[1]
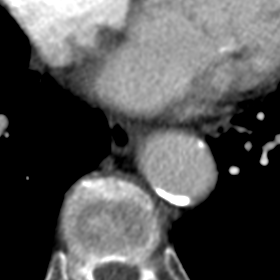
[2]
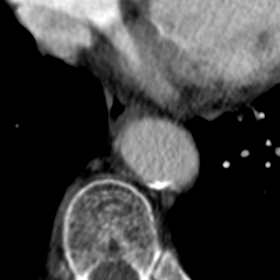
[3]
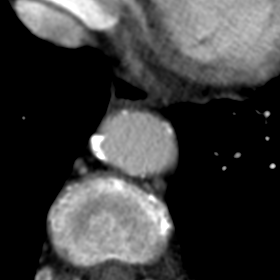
Consecutive axial CT angiogram images running from head to feet.
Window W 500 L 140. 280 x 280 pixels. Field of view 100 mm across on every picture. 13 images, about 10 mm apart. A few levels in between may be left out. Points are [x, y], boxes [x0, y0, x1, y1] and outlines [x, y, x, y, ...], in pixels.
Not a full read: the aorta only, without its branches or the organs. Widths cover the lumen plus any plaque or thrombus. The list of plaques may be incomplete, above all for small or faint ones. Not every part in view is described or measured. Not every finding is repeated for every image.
Image 1. Descending thoracic aorta outline [167, 132, 181, 132, 199, 138, 212, 155, 216, 184, 193, 207, 167, 205, 153, 191, 144, 171, 142, 155, 148, 142, 156, 134]: not aneurysmal, dissected or narrowed, about 25 mm wide, cut at a slant. Contrast-filled lumen: [176, 162]. Non-calcified plaque or thrombus: [195, 200], on the left posterior side. Wall calcification: [180, 201], on the posterior side; [200, 144], along the left anterior wall.
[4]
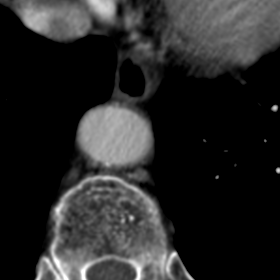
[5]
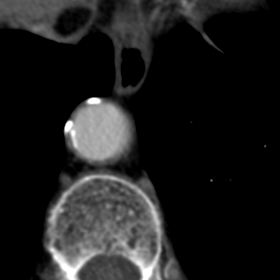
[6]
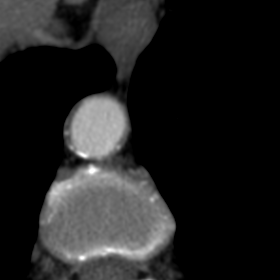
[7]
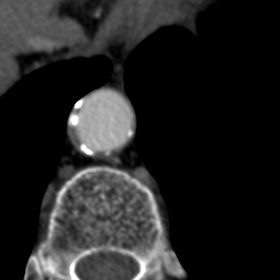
Image 6. Descending thoracic aorta outline [93, 97, 115, 101, 128, 124, 128, 137, 122, 148, 105, 160, 83, 160, 67, 144, 67, 118, 81, 102]: single lumen, without aneurysm or stenosis, measuring 24 by 22 mm. Contrast-filled lumen: [97, 127]. Wall calcification: [82, 154], along the right posterior wall.
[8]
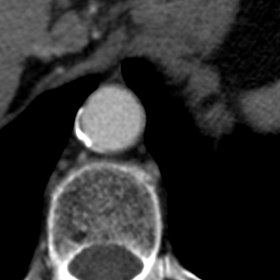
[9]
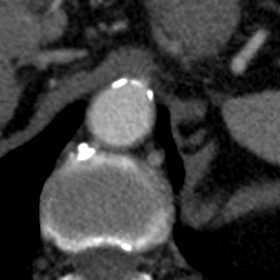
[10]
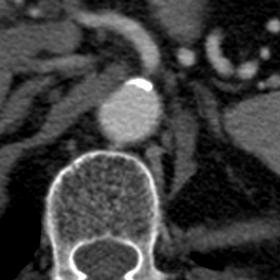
Image 10. Aorta outline [129, 80, 142, 80, 152, 86, 158, 97, 158, 116, 156, 122, 137, 139, 118, 141, 101, 122, 101, 112, 106, 101]: single lumen, without aneurysm or stenosis, about 18 mm wide, cut at a slant. Wall calcification: [141, 83], along the left anterior wall.
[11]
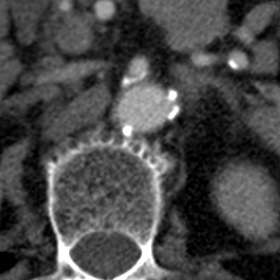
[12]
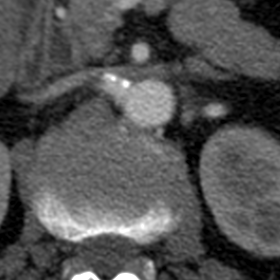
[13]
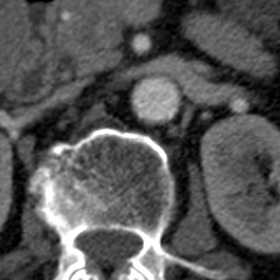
Image 11. Aorta outline [129, 80, 172, 91, 177, 96, 178, 113, 169, 122, 151, 126, 148, 130, 125, 131, 117, 116, 117, 107, 125, 96, 125, 84]: not aneurysmal, dissected or narrowed, about 18 mm wide, cut at a slant. Contrast-filled lumen: [139, 106]. Wall calcification: [126, 131], on the right posterior side; [172, 95], on the left side.
Summary:
No aneurysm, dissection or stenosis on these images. Atherosclerosis, with calcified plaque and non-calcified plaque or thrombus.